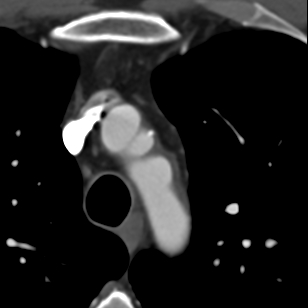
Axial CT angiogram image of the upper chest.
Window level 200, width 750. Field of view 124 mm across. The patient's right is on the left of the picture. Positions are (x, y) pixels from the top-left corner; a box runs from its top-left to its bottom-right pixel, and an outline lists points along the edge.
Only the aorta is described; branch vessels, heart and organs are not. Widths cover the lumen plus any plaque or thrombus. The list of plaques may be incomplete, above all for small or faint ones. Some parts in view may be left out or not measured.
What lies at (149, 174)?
Contrast-filled lumen of the aortic arch.
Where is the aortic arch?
Outline (113, 105) (131, 105) (137, 111) (141, 125) (156, 133) (157, 146) (176, 165) (176, 182) (186, 202) (187, 216) (186, 238) (177, 250) (165, 250) (158, 243) (142, 195) (128, 171) (127, 158) (122, 153) (112, 152) (103, 143) (102, 121).
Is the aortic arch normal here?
Not aneurysmal, dissected or narrowed.
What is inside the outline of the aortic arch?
Contrast-filled lumen: about 340 HU. Non-calcified plaque or thrombus: (175, 187), near 60 HU. Calcified plaque: (150, 133).
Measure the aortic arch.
Cut lengthwise, about 17 mm wide.